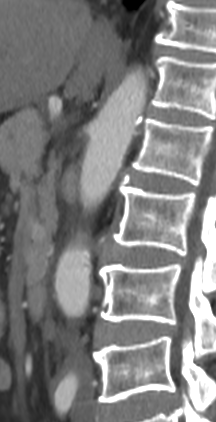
Sagittal CT angiography reformat of the abdominal aorta.
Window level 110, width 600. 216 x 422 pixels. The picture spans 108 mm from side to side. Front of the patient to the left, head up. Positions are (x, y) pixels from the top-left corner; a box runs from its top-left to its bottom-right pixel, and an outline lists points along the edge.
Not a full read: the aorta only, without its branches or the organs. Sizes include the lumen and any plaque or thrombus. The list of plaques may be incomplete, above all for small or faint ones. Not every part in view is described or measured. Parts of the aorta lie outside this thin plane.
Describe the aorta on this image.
Aorta from the diaphragm to the abdominal part outline (130, 76) (139, 76) (143, 86) (143, 101) (139, 107) (142, 119) (137, 121) (133, 127) (134, 130) (125, 145) (120, 163) (105, 190) (95, 200) (85, 200) (82, 176) (91, 144) (90, 126) (104, 111) (114, 92): no aneurysm, dissection or stenosis, up to about 19 mm wide on this picture. Calcified plaque: (139, 119).
Abdominal aorta (56, 250)-(90, 314): single lumen, without aneurysm or stenosis, greatest width here about 16 mm.